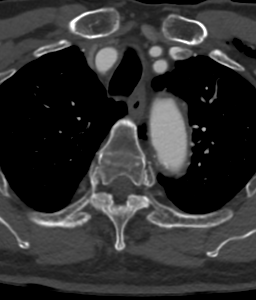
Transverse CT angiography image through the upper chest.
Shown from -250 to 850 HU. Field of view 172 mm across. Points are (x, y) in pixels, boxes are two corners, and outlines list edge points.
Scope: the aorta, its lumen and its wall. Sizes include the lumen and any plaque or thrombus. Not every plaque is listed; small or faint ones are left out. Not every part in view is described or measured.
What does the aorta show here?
[{"segment": "aortic arch", "location": "outline (160, 91) (172, 93) (182, 101) (185, 107) (185, 123) (190, 131) (190, 150) (186, 167) (184, 171) (178, 175) (168, 175) (164, 173) (152, 162) (149, 156) (152, 99) (154, 95)", "finding": "single lumen, without aneurysm or stenosis", "size": "seen along its length, about 28 mm in width", "contrast-filled lumen": "outline (157, 98) (171, 98) (180, 112) (184, 123) (186, 133) (186, 155) (183, 164) (177, 171) (167, 169) (159, 162) (157, 153) (151, 142) (150, 114) (153, 102)", "non-calcified wall material": "(151, 150); (167, 94); (167, 172)"}]